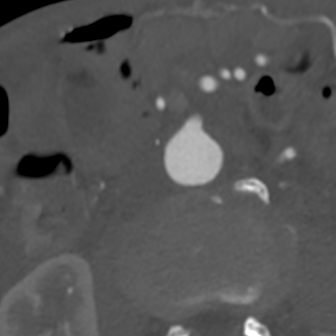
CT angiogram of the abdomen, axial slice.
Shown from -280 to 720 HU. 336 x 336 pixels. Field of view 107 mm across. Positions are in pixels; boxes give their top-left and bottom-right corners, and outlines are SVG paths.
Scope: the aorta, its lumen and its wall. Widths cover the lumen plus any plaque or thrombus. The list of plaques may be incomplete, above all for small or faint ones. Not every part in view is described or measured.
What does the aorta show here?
[{"segment": "abdominal aorta", "location": "x1=166 y1=129 x2=222 y2=183", "finding": "no aneurysm, dissection or stenosis", "size": "about 18 mm across"}]